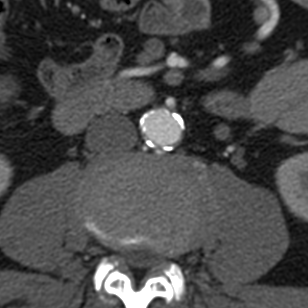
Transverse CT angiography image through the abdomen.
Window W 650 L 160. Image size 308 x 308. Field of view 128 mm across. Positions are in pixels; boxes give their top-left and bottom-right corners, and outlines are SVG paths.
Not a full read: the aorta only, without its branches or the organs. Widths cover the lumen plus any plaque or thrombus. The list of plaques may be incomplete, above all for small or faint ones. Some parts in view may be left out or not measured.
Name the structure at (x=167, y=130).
Patent lumen of the abdominal aorta.
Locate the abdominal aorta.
x1=141 y1=110 x2=185 y2=151.
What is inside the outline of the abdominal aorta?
Patent lumen: outline M153 110H163L178 121L181 130L173 143L163 145L146 135L145 119Z, near 280 HU. Wall calcification: (x=142, y=120), on the right side; (x=149, y=143), along the right posterior wall; (x=168, y=148), along the posterior wall; (x=178, y=118), along the left anterior wall.
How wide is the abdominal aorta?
Diameter about 18 mm.
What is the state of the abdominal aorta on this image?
No aneurysm, dissection or stenosis.